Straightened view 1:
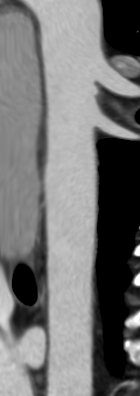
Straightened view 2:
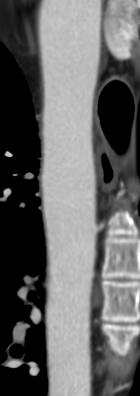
CT angiogram: the aorta straightened along its center line, two perpendicular views.
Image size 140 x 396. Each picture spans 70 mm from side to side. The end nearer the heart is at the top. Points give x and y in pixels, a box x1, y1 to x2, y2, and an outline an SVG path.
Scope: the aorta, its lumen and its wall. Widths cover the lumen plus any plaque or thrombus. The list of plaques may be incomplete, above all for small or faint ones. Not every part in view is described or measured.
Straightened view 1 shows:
Aorta from the ascending part to the descending thoracic part outline M24 0H96L100 21L99 47L109 67L95 84L96 105L91 127L96 185L89 285V395H47L50 294L44 177L49 153L46 123L49 111L41 24Z: single lumen, without aneurysm or stenosis, up to about 30 mm wide on this picture.
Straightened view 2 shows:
Aorta from the ascending part to the descending thoracic part x1=39 y1=0 x2=100 y2=395: single lumen, without aneurysm or stenosis, up to about 30 mm wide on this picture.
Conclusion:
No aneurysm, dissection or stenosis here.